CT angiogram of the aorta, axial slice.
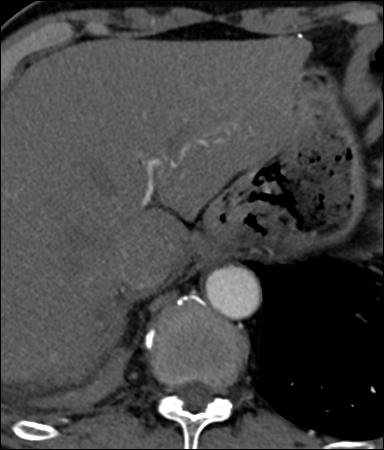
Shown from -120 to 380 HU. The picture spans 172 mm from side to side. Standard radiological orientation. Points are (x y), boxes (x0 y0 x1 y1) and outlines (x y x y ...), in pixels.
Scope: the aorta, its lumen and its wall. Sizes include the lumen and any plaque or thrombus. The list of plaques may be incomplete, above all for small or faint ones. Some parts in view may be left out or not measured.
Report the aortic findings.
Aorta (207 267 257 317): no aneurysm, dissection or stenosis, about 23 mm across.